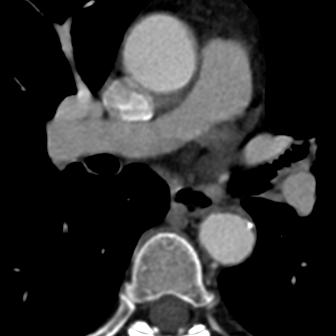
Transverse CT angiography image through the chest.
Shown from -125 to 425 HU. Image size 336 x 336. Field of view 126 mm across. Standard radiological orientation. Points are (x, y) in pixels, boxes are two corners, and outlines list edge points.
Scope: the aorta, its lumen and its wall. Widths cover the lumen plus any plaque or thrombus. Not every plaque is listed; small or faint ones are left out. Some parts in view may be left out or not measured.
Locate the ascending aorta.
(126, 16)-(194, 90).
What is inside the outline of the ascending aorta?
Contrast-filled lumen: about 250 HU.
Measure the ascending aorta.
About 27 mm across.
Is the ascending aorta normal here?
Single lumen, without aneurysm or stenosis.
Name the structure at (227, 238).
Contrast-filled lumen of the descending aorta.
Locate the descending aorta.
(199, 208)-(255, 266).
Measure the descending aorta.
Measuring 22 by 21 mm.
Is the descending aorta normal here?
No aneurysm, dissection or stenosis.
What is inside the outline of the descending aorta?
Contrast-filled lumen: outline (218, 214) (235, 215) (245, 220) (252, 233) (250, 249) (234, 262) (216, 259) (201, 241) (204, 221) (210, 215), near 250 HU. Non-calcified wall material: (232, 211), on the anterior side. Calcified plaque: (250, 225), along the left anterior wall.